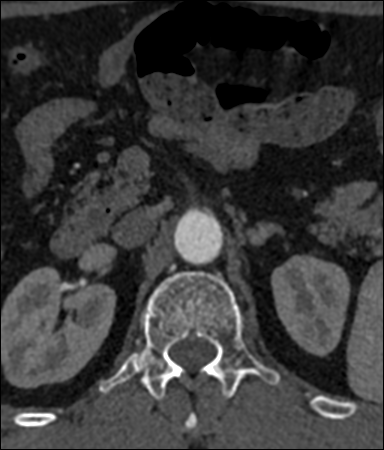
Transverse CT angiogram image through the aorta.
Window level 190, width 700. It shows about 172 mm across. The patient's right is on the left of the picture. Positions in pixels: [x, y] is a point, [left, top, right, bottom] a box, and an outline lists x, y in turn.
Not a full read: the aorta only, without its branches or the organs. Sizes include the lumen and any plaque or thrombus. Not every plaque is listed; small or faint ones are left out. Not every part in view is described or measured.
Aorta:
Aorta [176, 210, 221, 261]: no aneurysm, dissection or stenosis, about 22 mm across. Lumen: about 320 HU.
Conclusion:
No aneurysm, dissection or stenosis here.